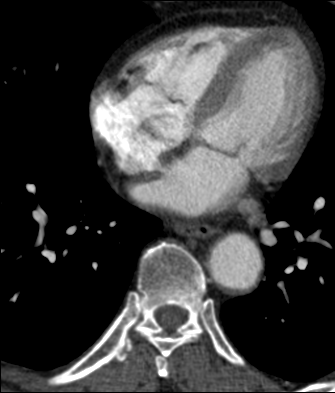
Transverse CT angiography image through the chest.
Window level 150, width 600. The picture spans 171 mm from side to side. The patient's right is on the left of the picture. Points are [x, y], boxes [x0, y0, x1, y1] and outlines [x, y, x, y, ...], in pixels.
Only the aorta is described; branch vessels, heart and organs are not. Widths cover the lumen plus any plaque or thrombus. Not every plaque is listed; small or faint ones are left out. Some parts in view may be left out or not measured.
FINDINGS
Descending thoracic aorta [210, 233, 261, 289]: no aneurysm, dissection or stenosis, about 28 mm across. Patent lumen: near 270 HU.
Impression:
No aneurysm, dissection or stenosis here.